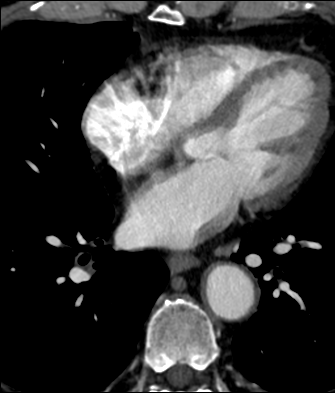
CT angiography of the chest, axial slice.
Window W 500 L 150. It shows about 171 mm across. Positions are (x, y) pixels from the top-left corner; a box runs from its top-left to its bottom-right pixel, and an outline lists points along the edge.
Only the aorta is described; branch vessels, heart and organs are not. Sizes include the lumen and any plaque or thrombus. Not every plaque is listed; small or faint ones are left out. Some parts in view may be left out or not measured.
FINDINGS
Descending aorta (200, 262)-(258, 319): single lumen, without aneurysm or stenosis, diameter about 29 mm. Lumen: near 260 HU. Non-calcified wall material: (203, 288), on the right side; (255, 304), on the left posterior side.
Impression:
No aneurysm, dissection or stenosis here. Atherosclerosis, with non-calcified plaque or thrombus.